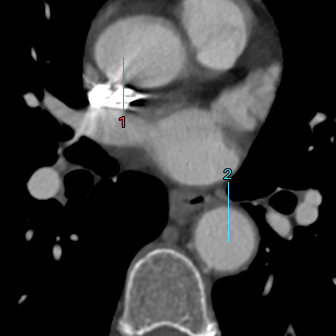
Transverse CT angiography image through the chest.
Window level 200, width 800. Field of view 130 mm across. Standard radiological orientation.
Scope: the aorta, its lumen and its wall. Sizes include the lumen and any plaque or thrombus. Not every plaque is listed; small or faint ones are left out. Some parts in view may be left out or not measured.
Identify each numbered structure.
1. Patent lumen of the proximal ascending aorta.
2. Patent lumen of the descending thoracic aorta.
No dissection or stenosis here.